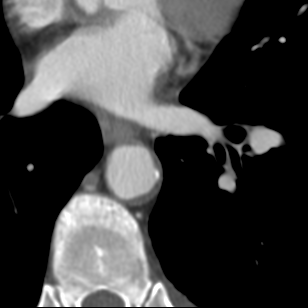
Axial CT angiography image of the chest.
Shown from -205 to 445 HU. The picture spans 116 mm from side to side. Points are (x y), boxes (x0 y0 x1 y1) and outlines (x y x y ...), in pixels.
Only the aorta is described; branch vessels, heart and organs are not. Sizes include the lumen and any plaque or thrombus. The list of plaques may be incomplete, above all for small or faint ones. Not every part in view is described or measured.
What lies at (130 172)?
Patent lumen of the descending aorta.
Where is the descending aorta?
(107 147 164 201).
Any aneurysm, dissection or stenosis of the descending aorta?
Not aneurysmal, dissected or narrowed.
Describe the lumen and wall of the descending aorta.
Patent lumen: (130 172), about 270 HU. Non-calcified plaque or thrombus: (148 194), on the left posterior side; (156 162), on the left anterior side. Calcified plaque: (156 174), on the left side.
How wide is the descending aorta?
22 x 21 mm.